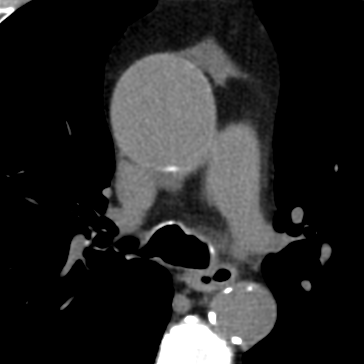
CT of the chest, axial slice.
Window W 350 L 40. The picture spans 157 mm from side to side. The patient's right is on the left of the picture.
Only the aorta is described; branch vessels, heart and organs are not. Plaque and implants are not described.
The image passes through the ascending aorta and descending thoracic aorta.
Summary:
No intravenous contrast. Attenuation in the aorta is near 40 HU. No significant aortic disease.